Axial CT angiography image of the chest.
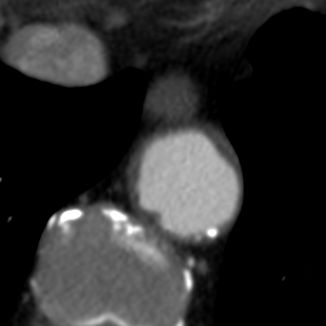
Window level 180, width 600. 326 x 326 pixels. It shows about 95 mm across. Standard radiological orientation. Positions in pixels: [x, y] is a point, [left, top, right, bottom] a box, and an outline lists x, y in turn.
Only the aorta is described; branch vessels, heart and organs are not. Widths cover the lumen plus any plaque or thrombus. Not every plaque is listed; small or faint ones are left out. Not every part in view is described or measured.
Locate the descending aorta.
[130, 132, 241, 243].
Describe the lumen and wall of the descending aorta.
Patent lumen: outline [189, 133, 202, 134, 232, 169, 237, 199, 230, 217, 216, 227, 197, 234, 178, 234, 162, 224, 158, 211, 141, 203, 139, 183, 150, 146, 167, 136]. Non-calcified wall material: outline [139, 155, 144, 158, 138, 183, 140, 203, 147, 210, 158, 212, 167, 230, 189, 235, 189, 243, 160, 239, 134, 213, 130, 173], on the right posterior side; outline [215, 140, 235, 158, 239, 172, 235, 173, 217, 153, 212, 143], on the left anterior side. Wall calcification: [212, 232], on the posterior side.
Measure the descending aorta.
33 x 33 mm.
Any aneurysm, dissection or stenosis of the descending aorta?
Mildly dilated; no dissection or stenosis.